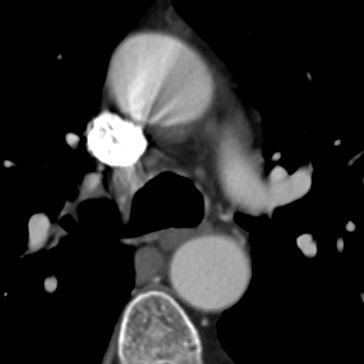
Transverse CT angiogram image through the chest.
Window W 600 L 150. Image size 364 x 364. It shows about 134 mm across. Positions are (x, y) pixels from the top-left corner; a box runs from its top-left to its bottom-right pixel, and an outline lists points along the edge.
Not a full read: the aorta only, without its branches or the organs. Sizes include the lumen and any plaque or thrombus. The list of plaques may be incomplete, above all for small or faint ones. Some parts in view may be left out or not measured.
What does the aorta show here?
Ascending aorta: (109, 33)-(211, 126)
- finding: single lumen, without aneurysm or stenosis
- size: short axis about 34 mm (oblique cut)
Descending aorta: (170, 232)-(251, 309)
- finding: no aneurysm, dissection or stenosis
- size: diameter about 30 mm
- non-calcified wall material: (246, 248), on the left anterior side